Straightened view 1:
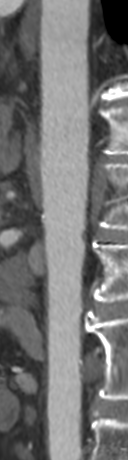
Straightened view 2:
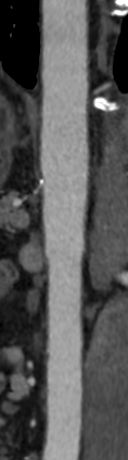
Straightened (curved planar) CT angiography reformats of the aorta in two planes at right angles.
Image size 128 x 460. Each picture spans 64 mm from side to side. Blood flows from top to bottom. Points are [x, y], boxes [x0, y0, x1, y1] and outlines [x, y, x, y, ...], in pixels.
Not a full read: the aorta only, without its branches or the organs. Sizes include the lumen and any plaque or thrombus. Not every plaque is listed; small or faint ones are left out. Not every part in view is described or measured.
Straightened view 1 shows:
Aorta from the descending thoracic part to the abdominal part [41, 0, 88, 459]: no aneurysm, dissection or stenosis, up to about 22 mm wide on this picture.
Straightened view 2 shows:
Aorta from the descending thoracic part to the abdominal part [38, 0, 86, 459]: not aneurysmal, dissected or narrowed, greatest width here about 22 mm. Calcified plaque: [41, 181].
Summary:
No aneurysm, dissection or stenosis here. Atherosclerosis, with aortic wall calcification.